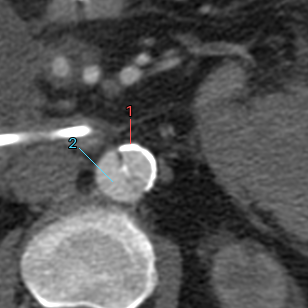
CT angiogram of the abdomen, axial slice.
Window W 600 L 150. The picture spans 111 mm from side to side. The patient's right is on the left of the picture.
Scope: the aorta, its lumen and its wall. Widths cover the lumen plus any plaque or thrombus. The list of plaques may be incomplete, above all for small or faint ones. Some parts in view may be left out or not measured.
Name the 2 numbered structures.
1. Wall calcification in the abdominal aorta.
2. False lumen of the abdominal aorta.
Dissection of the abdominal aorta. Aortic wall calcification.